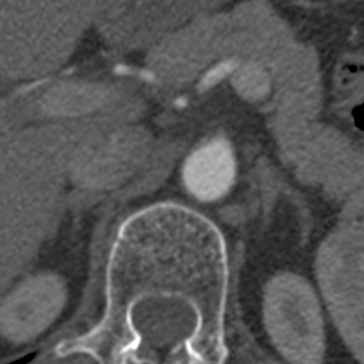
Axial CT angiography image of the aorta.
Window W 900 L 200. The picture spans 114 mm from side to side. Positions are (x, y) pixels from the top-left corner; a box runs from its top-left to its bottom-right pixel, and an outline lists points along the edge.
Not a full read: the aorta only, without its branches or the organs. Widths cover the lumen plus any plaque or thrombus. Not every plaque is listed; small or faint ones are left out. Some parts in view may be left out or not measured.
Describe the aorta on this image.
Aorta: (182, 143)-(235, 199)
- finding: single lumen, without aneurysm or stenosis
- size: about 17 mm across
- lumen: about 340 HU